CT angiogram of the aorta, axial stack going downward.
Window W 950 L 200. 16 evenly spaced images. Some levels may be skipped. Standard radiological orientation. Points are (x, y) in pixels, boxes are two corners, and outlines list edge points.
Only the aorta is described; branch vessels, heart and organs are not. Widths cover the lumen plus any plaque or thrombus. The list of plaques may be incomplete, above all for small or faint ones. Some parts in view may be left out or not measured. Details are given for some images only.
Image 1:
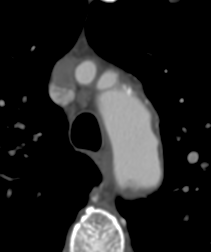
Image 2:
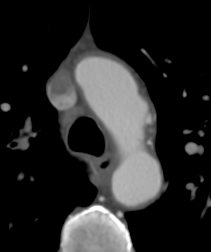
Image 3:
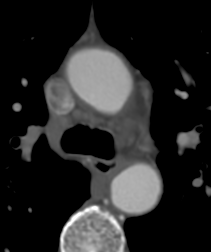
Image 2. Aortic arch outline (99, 56) (113, 60) (129, 74) (136, 94) (145, 104) (147, 118) (141, 126) (140, 147) (156, 163) (159, 184) (153, 195) (139, 202) (121, 202) (114, 193) (114, 173) (123, 163) (119, 141) (95, 108) (82, 99) (75, 83) (79, 65): single lumen, without aneurysm or stenosis.
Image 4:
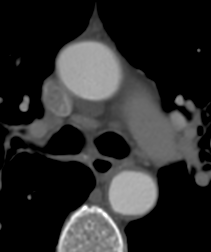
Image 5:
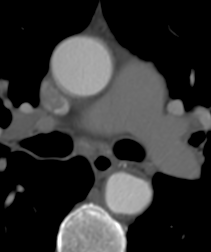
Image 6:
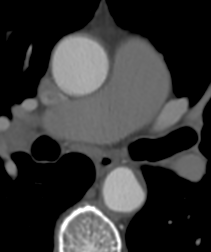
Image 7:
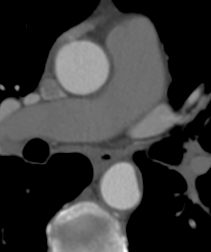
Image 7. Proximal ascending aorta (58, 42)-(106, 92): no aneurysm, dissection or stenosis. Descending thoracic aorta (102, 164)-(138, 205): no aneurysm, dissection or stenosis.
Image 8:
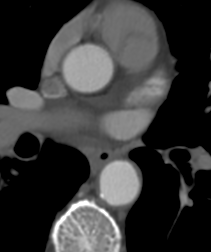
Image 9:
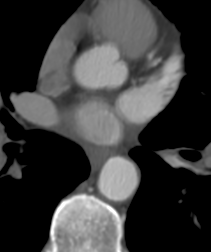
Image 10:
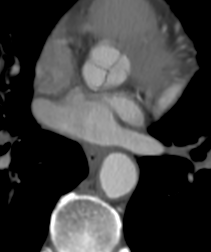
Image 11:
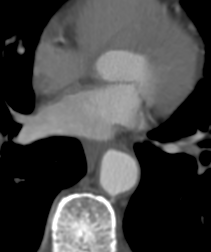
Image 8. Proximal ascending aorta (101, 63): no dissection or stenosis seen. Descending thoracic aorta (98, 162)-(138, 204): not aneurysmal, dissected or narrowed.
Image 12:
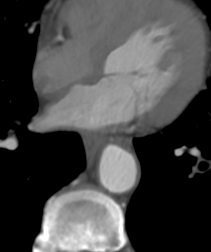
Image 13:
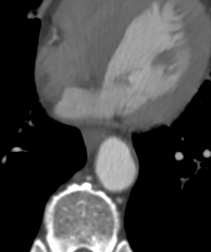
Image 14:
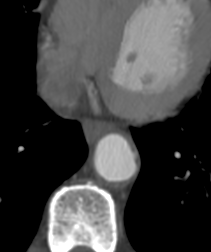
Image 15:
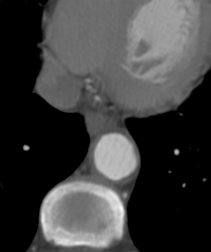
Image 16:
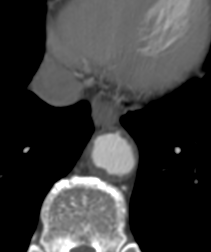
Image 14. Descending thoracic aorta (95, 134)-(134, 179): not aneurysmal, dissected or narrowed.
Summary:
No aneurysm, dissection or stenosis on these images.